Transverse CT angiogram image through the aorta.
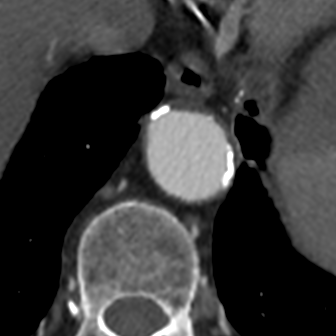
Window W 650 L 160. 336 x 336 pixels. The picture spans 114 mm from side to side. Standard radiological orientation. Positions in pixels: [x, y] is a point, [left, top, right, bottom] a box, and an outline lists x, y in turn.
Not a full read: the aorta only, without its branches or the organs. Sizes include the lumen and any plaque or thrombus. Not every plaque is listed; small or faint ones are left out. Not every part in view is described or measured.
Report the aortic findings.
Aorta [146, 100, 234, 200]: wider than usual, about 33 mm across. Non-calcified plaque or thrombus: outline [179, 100, 198, 102, 207, 108, 207, 112, 172, 109, 170, 103], on the anterior side. Wall calcification: [155, 115], on the right anterior side; [228, 174], along the left wall.